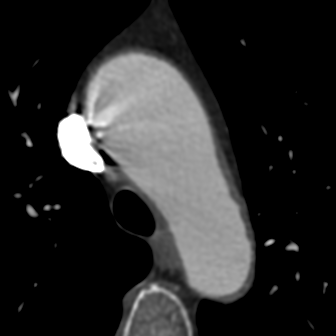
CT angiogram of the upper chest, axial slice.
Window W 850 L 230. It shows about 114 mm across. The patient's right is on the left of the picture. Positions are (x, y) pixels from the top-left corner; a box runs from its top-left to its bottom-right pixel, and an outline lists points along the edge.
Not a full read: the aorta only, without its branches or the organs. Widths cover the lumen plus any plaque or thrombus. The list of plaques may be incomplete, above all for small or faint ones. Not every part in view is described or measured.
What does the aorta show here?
Aortic arch: outline (123, 54) (144, 54) (172, 66) (188, 84) (206, 116) (213, 155) (221, 163) (221, 175) (227, 189) (237, 196) (239, 216) (249, 242) (247, 275) (231, 293) (211, 295) (189, 283) (167, 218) (122, 165) (100, 145) (96, 129) (83, 122) (91, 80) (107, 62)
- finding: mildly dilated
- size: cut lengthwise, about 35 mm wide
- lumen: about 330 HU